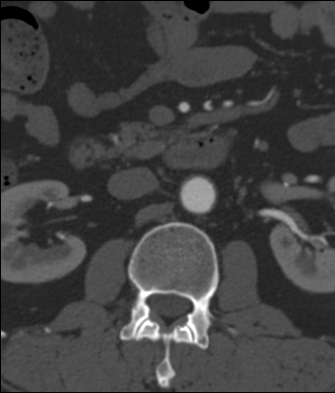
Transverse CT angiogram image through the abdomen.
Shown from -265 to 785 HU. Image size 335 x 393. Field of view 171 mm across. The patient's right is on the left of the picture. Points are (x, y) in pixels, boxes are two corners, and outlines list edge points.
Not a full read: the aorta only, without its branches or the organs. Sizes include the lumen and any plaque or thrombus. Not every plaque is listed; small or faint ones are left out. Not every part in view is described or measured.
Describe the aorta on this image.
[{"segment": "abdominal aorta", "location": "outline (193, 174) (206, 174) (215, 182) (218, 202) (205, 211) (189, 210) (183, 204) (179, 194) (182, 181)", "finding": "not aneurysmal, dissected or narrowed", "size": "about 20 mm across", "lumen": "(197, 195), about 400 HU"}]